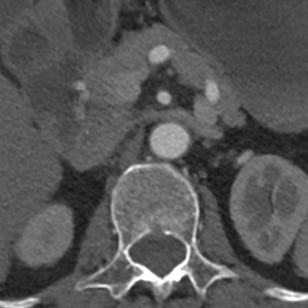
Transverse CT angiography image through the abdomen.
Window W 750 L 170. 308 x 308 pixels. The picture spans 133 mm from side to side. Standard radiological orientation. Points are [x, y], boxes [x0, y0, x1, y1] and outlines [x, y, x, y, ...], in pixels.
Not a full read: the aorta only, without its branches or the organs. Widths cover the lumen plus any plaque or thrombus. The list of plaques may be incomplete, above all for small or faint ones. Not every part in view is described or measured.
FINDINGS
Abdominal aorta [152, 123, 186, 156]: single lumen, without aneurysm or stenosis, diameter about 15 mm.
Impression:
No aneurysm, dissection or stenosis here.